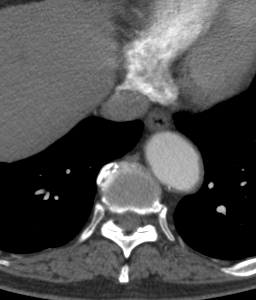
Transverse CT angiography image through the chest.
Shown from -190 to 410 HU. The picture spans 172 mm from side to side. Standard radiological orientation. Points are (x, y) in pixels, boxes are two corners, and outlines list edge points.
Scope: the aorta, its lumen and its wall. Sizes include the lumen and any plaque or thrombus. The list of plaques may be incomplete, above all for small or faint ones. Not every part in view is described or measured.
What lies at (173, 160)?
Lumen of the descending aorta.
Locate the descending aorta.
(147, 133)-(198, 190).
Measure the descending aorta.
About 31 mm wide, cut at a slant.
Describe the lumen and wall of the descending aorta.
Lumen: near 220 HU.
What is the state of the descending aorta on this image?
Mildly dilated; no dissection or stenosis.